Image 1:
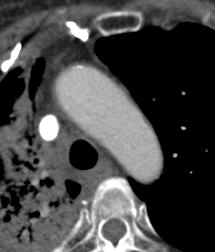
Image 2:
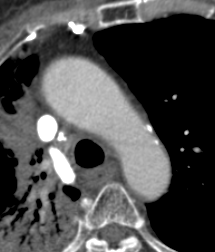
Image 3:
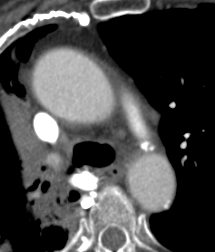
Axial CT angiography series of the aorta from top to bottom.
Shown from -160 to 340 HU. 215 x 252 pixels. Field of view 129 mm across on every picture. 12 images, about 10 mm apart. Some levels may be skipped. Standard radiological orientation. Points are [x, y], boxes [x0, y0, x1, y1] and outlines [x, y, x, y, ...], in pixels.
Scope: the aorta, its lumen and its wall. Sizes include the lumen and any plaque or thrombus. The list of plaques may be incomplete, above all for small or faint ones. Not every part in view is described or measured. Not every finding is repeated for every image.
Image 3. Ascending aorta [33, 49, 113, 122]: borderline calibre; not dissected or narrowed, about 39 mm wide, cut at a slant. Descending thoracic aorta [128, 143, 179, 212]: single lumen, without aneurysm or stenosis, short axis about 29 mm (oblique cut). Contrast-filled lumen: [151, 180]. Non-calcified plaque or thrombus: [159, 210], on the posterior side. Calcified plaque: [144, 146], on the anterior side.
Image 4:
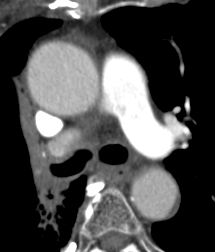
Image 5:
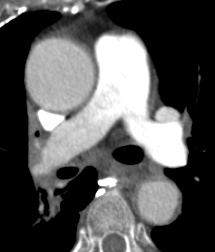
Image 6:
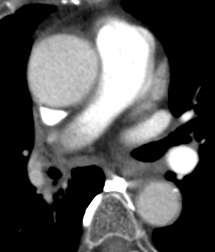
Image 5. Ascending aorta [27, 39, 93, 110]: wider than usual, diameter about 42 mm. Descending thoracic aorta [136, 177, 183, 224]: single lumen, without aneurysm or stenosis, diameter about 29 mm. Contrast-filled lumen: [152, 195]. Non-calcified plaque or thrombus: [178, 209], on the left side.
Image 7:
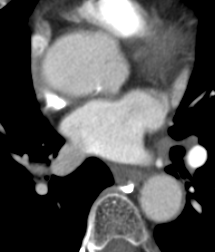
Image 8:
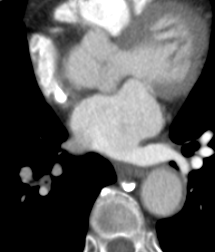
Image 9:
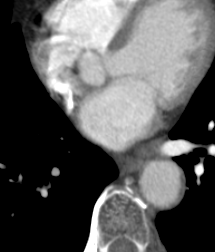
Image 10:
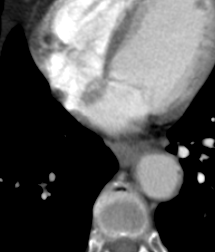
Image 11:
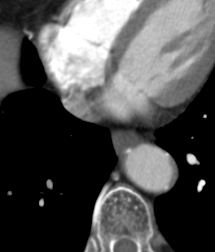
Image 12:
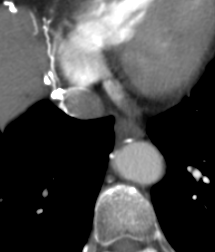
Image 8. Descending thoracic aorta [139, 167, 186, 214]: not aneurysmal, dissected or narrowed, 29 x 29 mm. Contrast-filled lumen: [162, 192]. Non-calcified plaque or thrombus: [183, 192], along the left wall.
Summary:
Mild dilatation of the ascending aorta, aortic arch and descending thoracic aorta, seen from images 2 to 6. No dissection or stenosis on these images. Atherosclerosis, with calcified and non-calcified wall material.